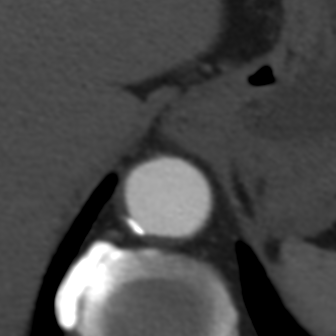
Axial CT angiography image of the aorta.
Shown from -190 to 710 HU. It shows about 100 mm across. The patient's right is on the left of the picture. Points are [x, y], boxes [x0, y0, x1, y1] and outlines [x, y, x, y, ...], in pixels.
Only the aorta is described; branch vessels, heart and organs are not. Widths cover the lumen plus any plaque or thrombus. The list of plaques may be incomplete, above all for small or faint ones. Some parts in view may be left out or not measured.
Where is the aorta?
Outline [157, 158, 179, 158, 195, 167, 207, 181, 207, 217, 186, 236, 136, 236, 127, 222, 125, 183, 129, 174, 138, 165].
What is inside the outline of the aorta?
Lumen: about 410 HU. Calcified plaque: [138, 229], on the right posterior side.
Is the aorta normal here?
No aneurysm, dissection or stenosis.
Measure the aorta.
26 x 24 mm.